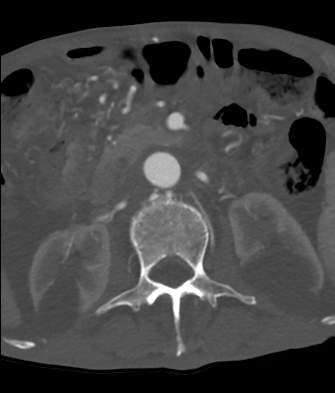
Axial CT angiography image of the abdomen.
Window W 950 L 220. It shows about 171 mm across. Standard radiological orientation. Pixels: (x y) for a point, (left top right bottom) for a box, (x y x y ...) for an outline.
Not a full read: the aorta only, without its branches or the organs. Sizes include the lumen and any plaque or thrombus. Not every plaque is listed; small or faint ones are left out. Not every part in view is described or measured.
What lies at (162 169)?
Contrast-filled lumen of the abdominal aorta.
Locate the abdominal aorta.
(144 153 178 186).
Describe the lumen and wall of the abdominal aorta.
Contrast-filled lumen: about 420 HU.
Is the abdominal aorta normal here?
No aneurysm, dissection or stenosis.
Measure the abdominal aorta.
About 18 mm across.